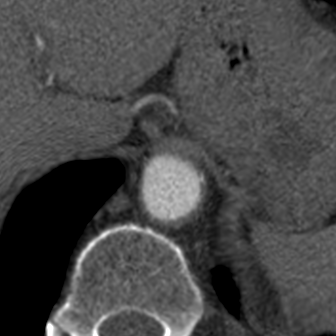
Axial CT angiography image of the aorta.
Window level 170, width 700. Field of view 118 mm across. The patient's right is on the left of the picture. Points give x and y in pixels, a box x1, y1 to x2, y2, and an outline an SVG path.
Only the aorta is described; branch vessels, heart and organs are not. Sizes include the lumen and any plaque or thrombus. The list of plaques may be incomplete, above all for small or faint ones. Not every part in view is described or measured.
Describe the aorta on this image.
Aorta x1=144 y1=157 x2=198 y2=219: single lumen, without aneurysm or stenosis, measuring 22 by 19 mm. Patent lumen: about 300 HU.